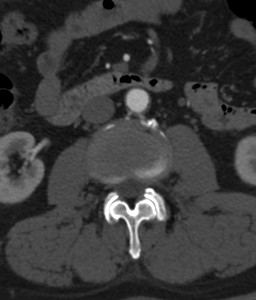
CT angiography of the abdomen, axial slice.
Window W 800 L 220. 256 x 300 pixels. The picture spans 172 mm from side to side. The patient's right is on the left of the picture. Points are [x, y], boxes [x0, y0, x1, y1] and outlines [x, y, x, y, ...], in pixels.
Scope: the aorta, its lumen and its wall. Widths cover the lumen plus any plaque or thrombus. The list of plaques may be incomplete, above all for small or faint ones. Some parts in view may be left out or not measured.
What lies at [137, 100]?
Lumen of the abdominal aorta.
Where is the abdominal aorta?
[127, 90, 149, 112].
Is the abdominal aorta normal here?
Single lumen, without aneurysm or stenosis.
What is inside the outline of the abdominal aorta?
Lumen: about 350 HU.
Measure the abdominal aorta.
Diameter about 15 mm.